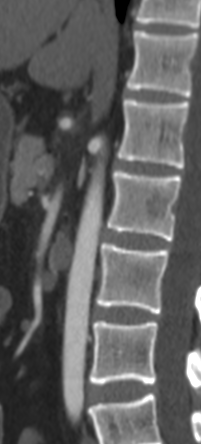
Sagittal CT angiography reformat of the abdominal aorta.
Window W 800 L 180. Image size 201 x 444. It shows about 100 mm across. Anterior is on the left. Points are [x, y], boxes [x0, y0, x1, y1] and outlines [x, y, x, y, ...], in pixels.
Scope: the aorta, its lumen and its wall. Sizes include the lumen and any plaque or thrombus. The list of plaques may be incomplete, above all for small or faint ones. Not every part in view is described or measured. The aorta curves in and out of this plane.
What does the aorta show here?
Abdominal aorta outline [94, 181, 99, 181, 100, 186, 100, 220, 88, 294, 82, 399, 66, 400, 64, 348, 69, 279, 81, 219]: unremarkable, up to about 12 mm wide on this picture.